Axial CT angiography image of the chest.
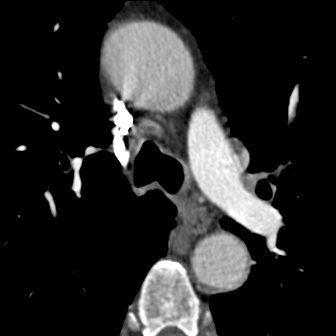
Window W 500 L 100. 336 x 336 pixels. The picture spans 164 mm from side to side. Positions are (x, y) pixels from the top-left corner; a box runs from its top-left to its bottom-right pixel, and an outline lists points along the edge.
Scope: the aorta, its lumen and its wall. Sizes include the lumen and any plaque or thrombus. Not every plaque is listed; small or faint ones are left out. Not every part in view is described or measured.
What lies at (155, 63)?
Contrast-filled lumen of the ascending aorta.
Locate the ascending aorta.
(103, 22)-(192, 110).
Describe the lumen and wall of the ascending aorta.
Contrast-filled lumen: near 190 HU.
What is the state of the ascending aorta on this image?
Borderline calibre; not dissected or narrowed.
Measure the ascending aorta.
Short axis about 39 mm (oblique cut).
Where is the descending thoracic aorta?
(192, 233)-(249, 291).
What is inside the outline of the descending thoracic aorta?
Contrast-filled lumen: near 190 HU.
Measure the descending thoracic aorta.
Diameter about 28 mm.
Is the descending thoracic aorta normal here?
Not aneurysmal, dissected or narrowed.